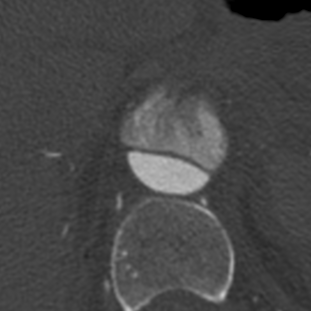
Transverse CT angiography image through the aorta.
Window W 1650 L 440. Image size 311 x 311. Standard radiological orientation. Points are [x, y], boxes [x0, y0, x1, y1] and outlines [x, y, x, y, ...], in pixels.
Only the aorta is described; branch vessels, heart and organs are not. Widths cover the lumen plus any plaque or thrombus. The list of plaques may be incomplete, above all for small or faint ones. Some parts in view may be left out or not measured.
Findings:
Aorta [121, 87, 225, 194]: dissected, with a true and a false lumen. True lumen: outline [129, 151, 181, 158, 202, 170, 204, 163, 214, 163, 215, 168, 205, 170, 209, 180, 197, 192, 163, 194, 144, 185, 132, 173, 128, 164], along the posterior wall. False lumen: [182, 129], on the anterior side, near 320 HU. Non-calcified plaque or thrombus: outline [167, 89, 183, 91, 190, 98, 177, 105, 164, 96], on the anterior side, about 80 HU.
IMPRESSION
Dissection of the aorta.